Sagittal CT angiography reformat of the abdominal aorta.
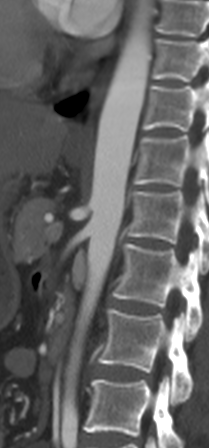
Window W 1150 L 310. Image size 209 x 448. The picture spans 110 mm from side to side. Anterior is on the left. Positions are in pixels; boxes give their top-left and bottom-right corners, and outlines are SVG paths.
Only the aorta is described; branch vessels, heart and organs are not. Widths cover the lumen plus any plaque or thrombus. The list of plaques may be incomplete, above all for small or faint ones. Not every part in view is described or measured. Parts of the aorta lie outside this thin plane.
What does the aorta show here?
Proximal ascending aorta x1=33 y1=0 x2=76 y2=21: unremarkable, only partly in this plane.
Aorta from the descending thoracic part to the abdominal part outline M139 0H150L154 11L148 24L150 59L146 85L111 258L92 310L87 320H81L89 278L87 257L90 240L85 236L84 227L91 215L87 204L92 192L98 127Z: normal, greatest width here about 19 mm.